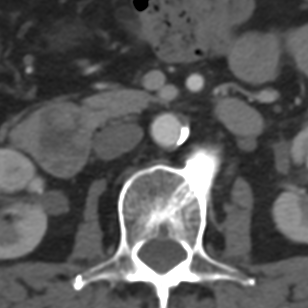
CT angiogram of the abdomen, axial slice.
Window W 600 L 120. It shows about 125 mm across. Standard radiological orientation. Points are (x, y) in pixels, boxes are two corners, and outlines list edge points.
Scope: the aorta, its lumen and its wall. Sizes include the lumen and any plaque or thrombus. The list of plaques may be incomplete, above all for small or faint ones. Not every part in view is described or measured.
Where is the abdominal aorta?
(153, 117)-(187, 143).
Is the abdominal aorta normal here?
Single lumen, without aneurysm or stenosis.
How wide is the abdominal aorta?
About 10 mm wide, cut at a slant.
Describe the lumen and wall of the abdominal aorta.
Lumen: (166, 129). Calcified plaque: (184, 133), along the left wall.